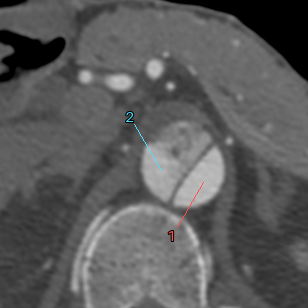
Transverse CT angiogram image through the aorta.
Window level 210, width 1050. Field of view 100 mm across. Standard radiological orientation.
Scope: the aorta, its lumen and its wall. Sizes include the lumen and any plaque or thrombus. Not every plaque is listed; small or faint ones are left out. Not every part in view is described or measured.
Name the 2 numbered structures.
1. True lumen of the aorta.
2. False lumen of the aorta.
Dissection of the aorta.